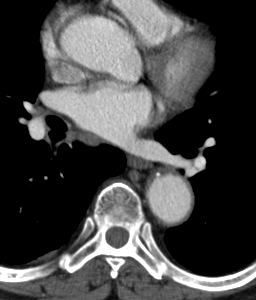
Transverse CT angiography image through the chest.
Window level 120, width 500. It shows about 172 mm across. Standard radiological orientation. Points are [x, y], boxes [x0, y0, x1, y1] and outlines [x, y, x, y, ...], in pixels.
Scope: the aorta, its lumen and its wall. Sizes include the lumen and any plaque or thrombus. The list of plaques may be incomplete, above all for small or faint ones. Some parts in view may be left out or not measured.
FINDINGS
Proximal ascending aorta outline [83, 16, 102, 17, 114, 21, 134, 39, 134, 48, 140, 59, 139, 74, 135, 81, 121, 81, 103, 70, 90, 69, 76, 62, 63, 50, 61, 45, 62, 33, 74, 20]: borderline in width, below aneurysm size; no dissection or stenosis, about 36 mm wide, cut at a slant. Contrast-filled lumen: about 250 HU.
Descending thoracic aorta outline [166, 175, 180, 178, 190, 195, 189, 208, 186, 213, 178, 220, 172, 222, 165, 221, 153, 211, 148, 196, 148, 192, 154, 180, 157, 177]: single lumen, without aneurysm or stenosis, about 28 mm wide, cut at a slant. Contrast-filled lumen: near 230 HU.
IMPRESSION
Borderline calibre of the proximal ascending aorta.